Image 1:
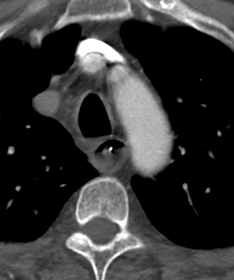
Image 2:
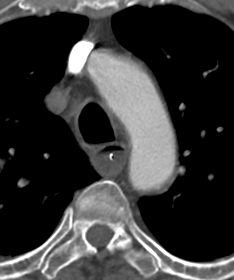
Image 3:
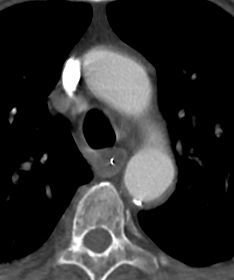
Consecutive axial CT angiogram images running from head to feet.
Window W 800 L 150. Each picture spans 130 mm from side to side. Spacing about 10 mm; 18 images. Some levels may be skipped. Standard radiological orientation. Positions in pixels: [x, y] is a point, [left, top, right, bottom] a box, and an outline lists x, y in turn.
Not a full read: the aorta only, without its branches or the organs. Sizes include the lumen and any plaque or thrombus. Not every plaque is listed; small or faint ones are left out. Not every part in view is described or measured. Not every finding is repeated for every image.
Image 2. Aortic arch outline [100, 54, 106, 54, 119, 61, 133, 64, 149, 79, 159, 98, 170, 127, 173, 142, 172, 170, 159, 187, 138, 188, 133, 184, 131, 178, 132, 144, 129, 130, 109, 106, 89, 72, 89, 63]: single lumen, without aneurysm or stenosis, cut lengthwise, about 26 mm wide.
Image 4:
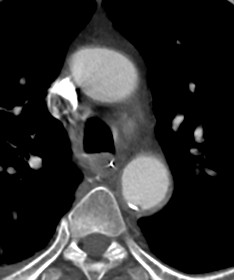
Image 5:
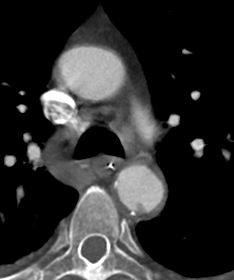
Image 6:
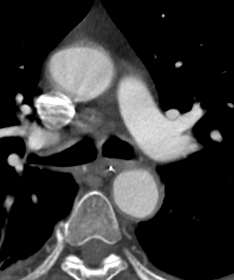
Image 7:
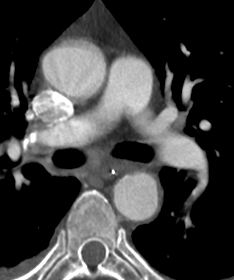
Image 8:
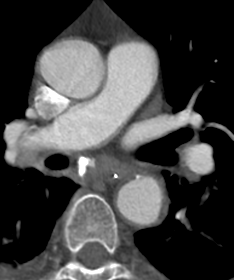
Image 5. Ascending aorta [60, 47, 123, 98]: not aneurysmal, dissected or narrowed, about 28 mm wide, cut at a slant. Descending aorta [113, 165, 167, 218]: single lumen, without aneurysm or stenosis, about 30 mm across. Lumen: [138, 186]. Non-calcified plaque or thrombus: [123, 208], on the right posterior side; [141, 214], on the left posterior side. Wall calcification: [132, 213], on the posterior side.
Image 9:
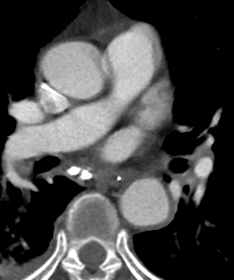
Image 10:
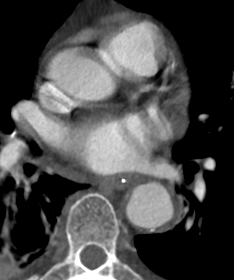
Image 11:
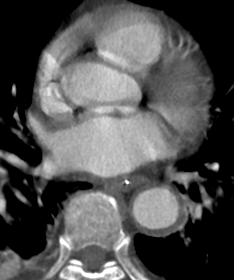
Image 10. Descending aorta [127, 184, 178, 230]: no aneurysm, dissection or stenosis, measuring 29 by 26 mm. Lumen: [150, 206]. Non-calcified plaque or thrombus: [174, 202], along the left wall.
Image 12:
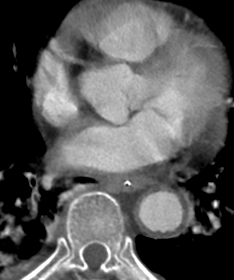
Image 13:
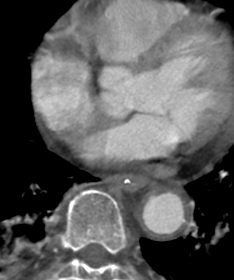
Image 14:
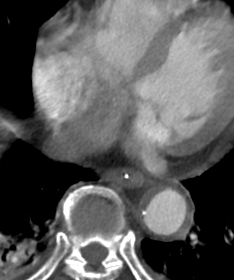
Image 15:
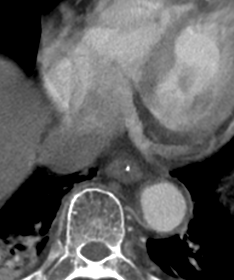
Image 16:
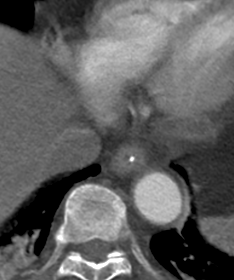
Image 15. Descending aorta [138, 179, 189, 230]: no aneurysm, dissection or stenosis, measuring 29 by 29 mm. Lumen: [161, 205]. Non-calcified plaque or thrombus: [140, 208], on the right side; [183, 192], on the left anterior side.
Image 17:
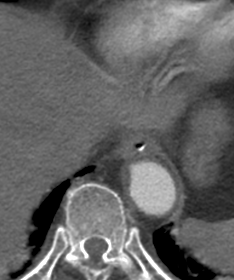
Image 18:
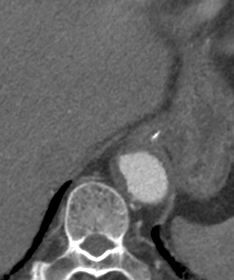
Image 17. Descending aorta [124, 159, 177, 213]: no aneurysm, dissection or stenosis, diameter about 30 mm. Lumen: [152, 188]. Non-calcified plaque or thrombus: [127, 183], along the right wall; [168, 170], on the left anterior side.
IMPRESSION
Mild dilatation of the descending aorta, seen on image 4. No dissection or stenosis on these images. Atherosclerosis, with calcified and non-calcified wall material.